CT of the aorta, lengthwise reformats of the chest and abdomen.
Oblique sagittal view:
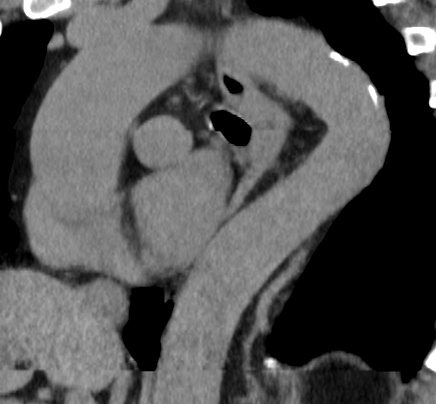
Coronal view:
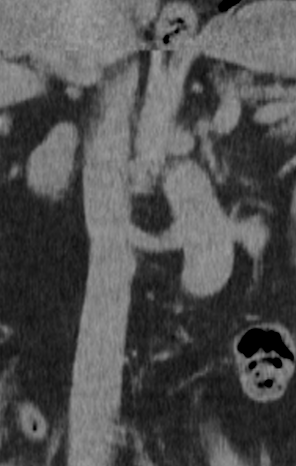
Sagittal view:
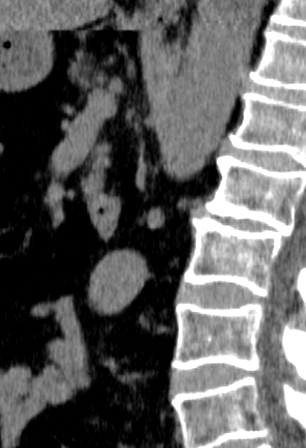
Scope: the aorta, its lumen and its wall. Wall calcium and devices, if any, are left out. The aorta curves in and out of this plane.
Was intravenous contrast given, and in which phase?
This is an unenhanced scan. The aortic blood measures about 50 HU.
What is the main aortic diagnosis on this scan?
No significant aortic disease.